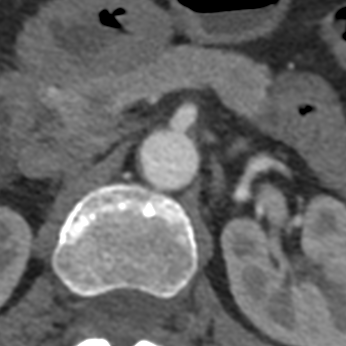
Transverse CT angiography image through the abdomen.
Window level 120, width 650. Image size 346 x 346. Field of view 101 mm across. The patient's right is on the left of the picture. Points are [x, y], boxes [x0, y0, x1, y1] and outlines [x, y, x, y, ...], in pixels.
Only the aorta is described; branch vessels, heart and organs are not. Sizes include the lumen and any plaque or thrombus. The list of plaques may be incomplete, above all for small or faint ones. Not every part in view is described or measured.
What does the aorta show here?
Abdominal aorta [143, 132, 197, 188]: no aneurysm, dissection or stenosis, diameter about 16 mm. Contrast-filled lumen: about 260 HU.